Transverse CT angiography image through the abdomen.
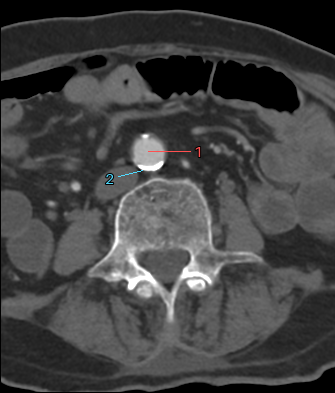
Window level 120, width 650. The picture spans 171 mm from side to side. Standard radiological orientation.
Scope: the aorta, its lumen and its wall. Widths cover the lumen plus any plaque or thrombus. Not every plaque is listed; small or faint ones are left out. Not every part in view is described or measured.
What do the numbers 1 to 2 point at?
1. Patent lumen of the abdominal aorta.
2. Wall calcification in the abdominal aorta.
No aneurysm, dissection or stenosis here. Atherosclerosis, with aortic wall calcification.